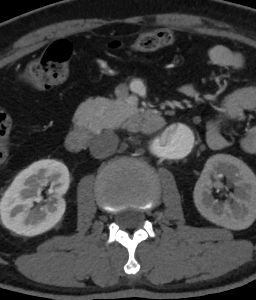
CT angiography of the abdomen, axial slice.
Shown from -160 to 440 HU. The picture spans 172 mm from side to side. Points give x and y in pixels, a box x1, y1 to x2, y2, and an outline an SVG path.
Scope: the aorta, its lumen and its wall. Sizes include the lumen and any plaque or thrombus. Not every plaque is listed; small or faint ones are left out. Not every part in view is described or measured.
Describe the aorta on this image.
Abdominal aorta outline M173 124L185 125L191 131L193 144L190 151L179 158H163L154 154L151 151L152 142Z: dissected, with a true and a false lumen, about 22 mm wide, cut at a slant. True lumen: outline M173 124L177 127L176 130L173 133H168L166 142L160 144L159 140L156 138L160 137L162 133Z, on the right anterior side, about 180 HU. False lumen: (x=179, y=144), near 230 HU.